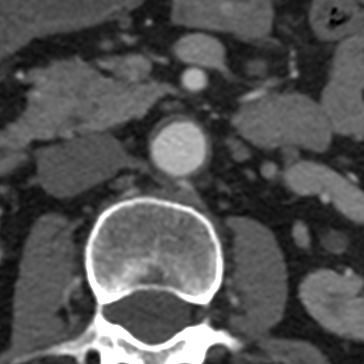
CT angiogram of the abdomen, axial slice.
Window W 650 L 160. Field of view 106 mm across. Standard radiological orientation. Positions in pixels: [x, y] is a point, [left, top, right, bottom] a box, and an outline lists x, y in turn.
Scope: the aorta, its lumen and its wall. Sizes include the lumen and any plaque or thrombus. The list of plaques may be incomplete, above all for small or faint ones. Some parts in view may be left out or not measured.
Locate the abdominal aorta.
[151, 115, 209, 180].
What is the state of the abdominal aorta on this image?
Not aneurysmal, dissected or narrowed.
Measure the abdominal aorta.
About 18 mm across.
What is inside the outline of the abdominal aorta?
Patent lumen: [179, 148], near 280 HU.